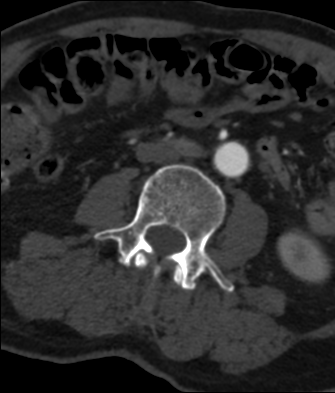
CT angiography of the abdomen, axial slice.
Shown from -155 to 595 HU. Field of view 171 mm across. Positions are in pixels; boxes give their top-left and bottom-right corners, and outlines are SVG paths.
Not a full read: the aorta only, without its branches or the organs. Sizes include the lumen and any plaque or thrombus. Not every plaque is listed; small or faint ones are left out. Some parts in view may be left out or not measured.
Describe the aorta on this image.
Abdominal aorta: outline M228 143L239 144L247 154V165L238 175H226L215 163L216 152Z
- finding: single lumen, without aneurysm or stenosis
- size: diameter about 17 mm